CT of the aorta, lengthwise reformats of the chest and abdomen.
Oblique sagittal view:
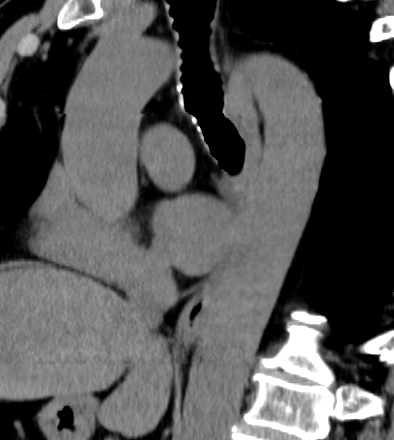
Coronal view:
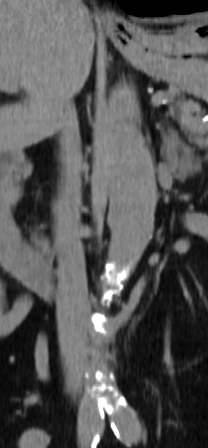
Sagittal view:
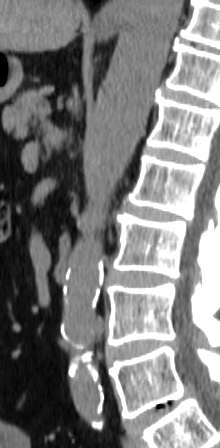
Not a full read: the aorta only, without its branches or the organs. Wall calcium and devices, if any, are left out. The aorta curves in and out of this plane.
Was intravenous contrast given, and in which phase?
This is an unenhanced scan. The aortic blood measures about 40 HU.
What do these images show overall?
No significant aortic disease.